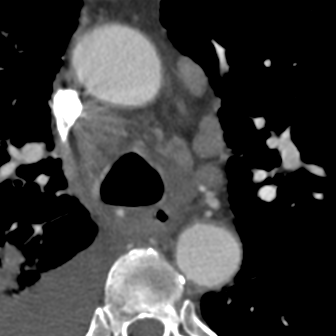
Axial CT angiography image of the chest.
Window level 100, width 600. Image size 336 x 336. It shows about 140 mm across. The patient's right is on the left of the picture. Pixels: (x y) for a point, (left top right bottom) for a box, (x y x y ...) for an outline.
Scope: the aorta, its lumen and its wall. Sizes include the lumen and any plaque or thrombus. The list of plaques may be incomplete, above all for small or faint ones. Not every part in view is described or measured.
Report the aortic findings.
Ascending aorta: (74 27 158 105)
- finding: single lumen, without aneurysm or stenosis
- size: about 31 mm wide, cut at a slant
- lumen: near 220 HU
Descending aorta: (177 225 239 285)
- finding: not aneurysmal, dissected or narrowed
- size: 26 x 25 mm
- lumen: about 210 HU